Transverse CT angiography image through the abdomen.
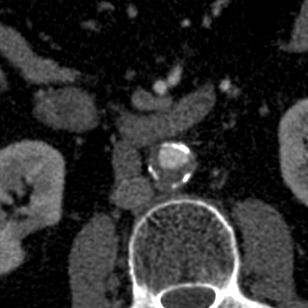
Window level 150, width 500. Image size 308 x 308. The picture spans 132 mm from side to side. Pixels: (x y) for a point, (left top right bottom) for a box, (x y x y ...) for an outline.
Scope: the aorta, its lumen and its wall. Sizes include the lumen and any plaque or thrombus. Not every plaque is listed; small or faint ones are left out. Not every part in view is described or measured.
Aorta:
Abdominal aorta (149 143 193 187): luminal narrowing, about 20 mm across. Patent lumen: outline (170 149 187 155 187 159 183 159 181 165 178 163 174 167 164 167 160 163 160 152), on the anterior side, taking 25% of the vessel's area, near 210 HU. Non-calcified wall material: outline (157 147 159 163 164 168 174 168 178 164 181 166 190 157 193 167 184 171 179 181 172 181 168 185 160 184 154 167 149 163 152 152), near 40 HU. Calcified plaque: (150 169), on the right posterior side; (183 148), along the anterior wall; (186 177), along the left posterior wall.
IMPRESSION
Stenosis of the abdominal aorta. Aortic wall calcification.